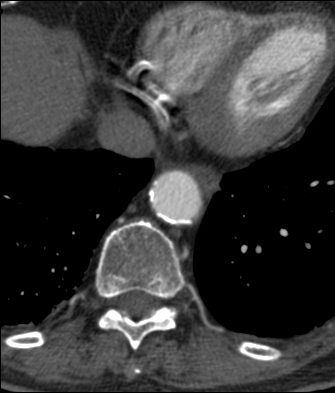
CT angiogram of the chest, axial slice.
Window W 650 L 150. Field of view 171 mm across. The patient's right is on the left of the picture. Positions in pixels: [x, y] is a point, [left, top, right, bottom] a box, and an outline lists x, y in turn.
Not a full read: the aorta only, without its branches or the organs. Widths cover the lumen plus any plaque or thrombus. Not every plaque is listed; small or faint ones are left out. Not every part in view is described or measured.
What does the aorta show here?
[{"segment": "descending aorta", "location": "[151, 172, 199, 224]", "finding": "no aneurysm, dissection or stenosis", "size": "about 26 mm across", "patent lumen": "about 290 HU", "wall calcification": "[151, 193], on the right side; [167, 219], on the posterior side"}]